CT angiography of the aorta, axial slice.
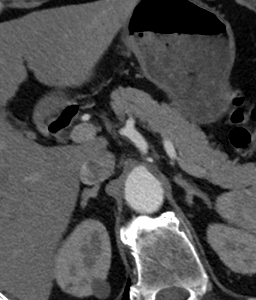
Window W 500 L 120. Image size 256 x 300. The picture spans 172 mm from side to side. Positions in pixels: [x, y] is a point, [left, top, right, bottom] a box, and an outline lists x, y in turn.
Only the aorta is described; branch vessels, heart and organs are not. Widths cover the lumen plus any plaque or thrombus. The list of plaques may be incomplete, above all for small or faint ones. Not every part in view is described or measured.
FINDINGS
Aorta [125, 167, 161, 211]: not aneurysmal, dissected or narrowed, about 24 mm wide, cut at a slant. Lumen: near 230 HU.
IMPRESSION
No aneurysm, dissection or stenosis here.